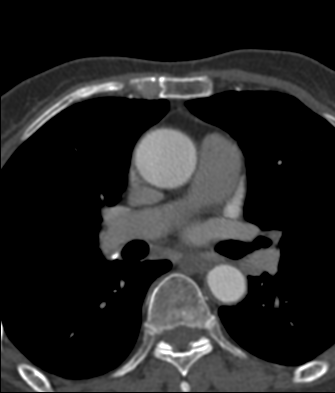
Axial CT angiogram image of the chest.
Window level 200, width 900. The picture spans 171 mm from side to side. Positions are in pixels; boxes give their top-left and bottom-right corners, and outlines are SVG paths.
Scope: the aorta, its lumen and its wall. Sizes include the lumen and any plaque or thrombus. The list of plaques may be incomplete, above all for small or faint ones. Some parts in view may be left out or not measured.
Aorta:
Ascending aorta outline M160 128L181 132L192 142L195 149V164L192 174L185 182L171 188L148 182L139 173L135 164V151L141 139L151 131Z: no aneurysm, dissection or stenosis, diameter about 31 mm.
Descending aorta outline M219 265L235 267L244 277L245 290L233 302H218L207 294V274Z: single lumen, without aneurysm or stenosis, measuring 21 by 19 mm.
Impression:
No aneurysm, dissection or stenosis here.